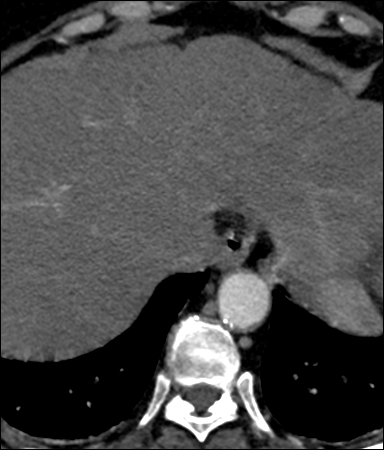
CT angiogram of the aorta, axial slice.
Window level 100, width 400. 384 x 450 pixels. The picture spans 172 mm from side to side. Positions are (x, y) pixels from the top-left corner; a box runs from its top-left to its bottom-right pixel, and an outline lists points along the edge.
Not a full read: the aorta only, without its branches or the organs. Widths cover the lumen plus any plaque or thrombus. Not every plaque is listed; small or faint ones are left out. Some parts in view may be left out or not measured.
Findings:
Aorta outline (232, 275) (254, 275) (266, 285) (266, 309) (260, 321) (248, 330) (235, 330) (229, 327) (219, 311) (219, 291) (222, 284): no aneurysm, dissection or stenosis, 26 x 22 mm.
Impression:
No aneurysm, dissection or stenosis here.